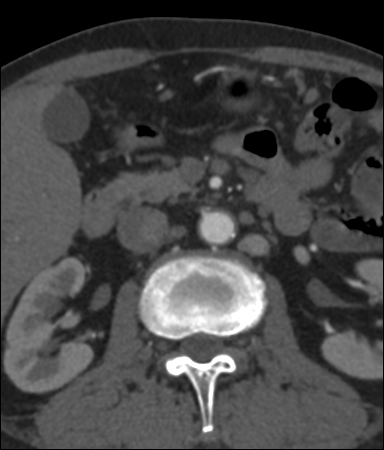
CT angiogram of the abdomen, axial slice.
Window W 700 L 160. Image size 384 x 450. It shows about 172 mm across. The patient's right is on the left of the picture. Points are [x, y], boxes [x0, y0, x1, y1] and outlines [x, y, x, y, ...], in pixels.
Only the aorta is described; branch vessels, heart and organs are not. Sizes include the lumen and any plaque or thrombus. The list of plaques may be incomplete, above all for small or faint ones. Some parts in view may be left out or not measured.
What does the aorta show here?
Abdominal aorta: outline [202, 209, 227, 210, 236, 219, 236, 234, 229, 243, 223, 246, 206, 245, 197, 236, 195, 224]
- finding: no aneurysm, dissection or stenosis
- size: about 18 mm across